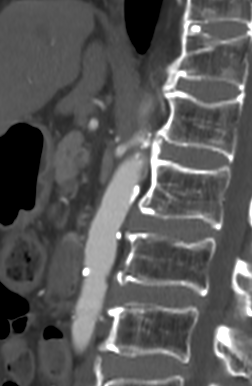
Sagittal CT angiography reformat of the abdominal aorta.
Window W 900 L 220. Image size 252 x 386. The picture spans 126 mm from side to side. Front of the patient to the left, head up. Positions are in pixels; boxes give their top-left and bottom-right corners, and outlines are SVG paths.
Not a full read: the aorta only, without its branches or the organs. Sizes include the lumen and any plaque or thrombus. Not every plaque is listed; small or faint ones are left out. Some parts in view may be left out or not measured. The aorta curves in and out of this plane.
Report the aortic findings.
Abdominal aorta outline M125 156H146L145 165L141 166L142 185L117 229L112 262L102 279L105 287L96 313L98 322L77 325L74 311L86 282L87 276L83 272L86 248L101 209L97 206L103 189L111 185Z: not aneurysmal, dissected or narrowed, up to about 14 mm wide on this picture. Calcified plaque: (x=85, y=271); (x=117, y=235); (x=136, y=190).